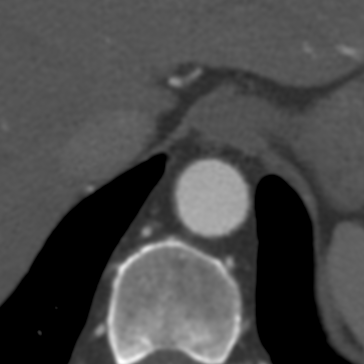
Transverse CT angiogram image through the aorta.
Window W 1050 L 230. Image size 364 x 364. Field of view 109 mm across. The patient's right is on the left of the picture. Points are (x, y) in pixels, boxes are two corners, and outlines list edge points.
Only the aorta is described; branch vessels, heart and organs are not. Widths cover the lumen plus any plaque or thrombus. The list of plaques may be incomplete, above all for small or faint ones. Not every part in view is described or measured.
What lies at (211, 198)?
Contrast-filled lumen of the aorta.
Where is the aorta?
Outline (204, 159) (231, 165) (247, 186) (245, 218) (220, 236) (191, 232) (177, 211) (179, 177) (189, 165).
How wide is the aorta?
Diameter about 22 mm.
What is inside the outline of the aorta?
Contrast-filled lumen: about 390 HU.
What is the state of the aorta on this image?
No aneurysm, dissection or stenosis.